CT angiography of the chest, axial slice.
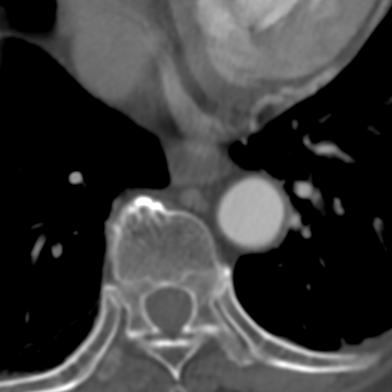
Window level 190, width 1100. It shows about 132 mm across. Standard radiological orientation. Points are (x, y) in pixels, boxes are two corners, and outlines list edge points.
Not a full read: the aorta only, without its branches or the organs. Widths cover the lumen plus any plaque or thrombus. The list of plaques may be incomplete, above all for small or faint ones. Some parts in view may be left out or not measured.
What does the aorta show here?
Descending aorta (221, 179)-(281, 244): single lumen, without aneurysm or stenosis, diameter about 22 mm.